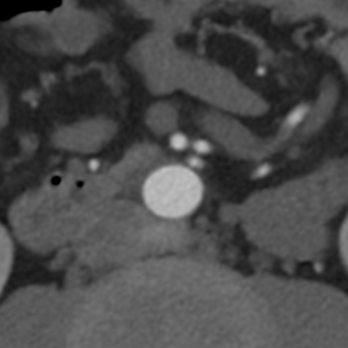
Axial CT angiogram image of the abdomen.
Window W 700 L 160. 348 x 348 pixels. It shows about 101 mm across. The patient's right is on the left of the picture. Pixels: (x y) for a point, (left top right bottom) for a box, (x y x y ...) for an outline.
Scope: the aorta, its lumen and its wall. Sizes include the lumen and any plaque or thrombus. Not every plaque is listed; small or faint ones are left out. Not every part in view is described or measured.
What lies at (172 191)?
Lumen of the abdominal aorta.
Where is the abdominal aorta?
(144 165 200 215).
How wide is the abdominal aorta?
Diameter about 16 mm.
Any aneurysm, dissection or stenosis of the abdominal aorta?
Normal.
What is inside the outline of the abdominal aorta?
Lumen: near 310 HU.